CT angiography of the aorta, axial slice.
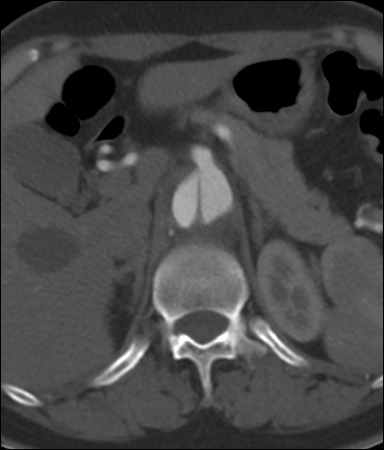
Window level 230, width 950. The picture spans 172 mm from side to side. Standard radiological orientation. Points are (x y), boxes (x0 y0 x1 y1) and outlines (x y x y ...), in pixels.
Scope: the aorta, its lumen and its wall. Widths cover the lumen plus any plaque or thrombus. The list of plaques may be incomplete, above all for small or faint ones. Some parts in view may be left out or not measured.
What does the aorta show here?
Aorta (173 171 231 225): dissection, 29 x 22 mm. True lumen: outline (188 178 191 178 197 207 194 219 188 225 181 225 174 216 173 199 179 186), on the right side. False lumen: outline (212 171 219 171 225 177 230 189 231 203 226 210 207 221 201 212 200 182 194 185 192 174), on the left side, about 340 HU.